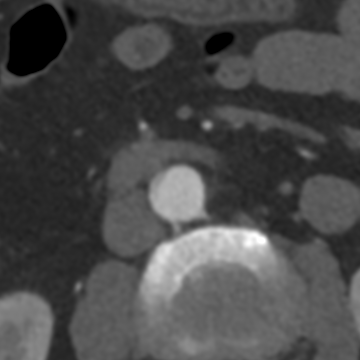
Axial CT angiography image of the abdomen.
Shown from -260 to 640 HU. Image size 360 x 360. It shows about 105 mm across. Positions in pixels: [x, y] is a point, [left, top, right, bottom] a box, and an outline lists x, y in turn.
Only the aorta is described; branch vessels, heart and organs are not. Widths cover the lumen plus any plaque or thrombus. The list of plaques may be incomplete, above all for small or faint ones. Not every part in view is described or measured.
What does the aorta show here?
Abdominal aorta [151, 167, 202, 219]: normal, 16 x 15 mm. Contrast-filled lumen: about 350 HU.